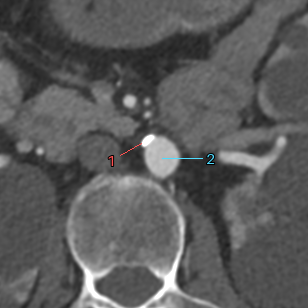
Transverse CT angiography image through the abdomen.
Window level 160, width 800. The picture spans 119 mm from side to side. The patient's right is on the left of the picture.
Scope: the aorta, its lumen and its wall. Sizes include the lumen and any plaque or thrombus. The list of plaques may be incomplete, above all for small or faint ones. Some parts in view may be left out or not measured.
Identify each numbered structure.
1. Wall calcification in the abdominal aorta.
2. Lumen of the abdominal aorta.
No aneurysm, dissection or stenosis here. Atherosclerosis, with aortic wall calcification.